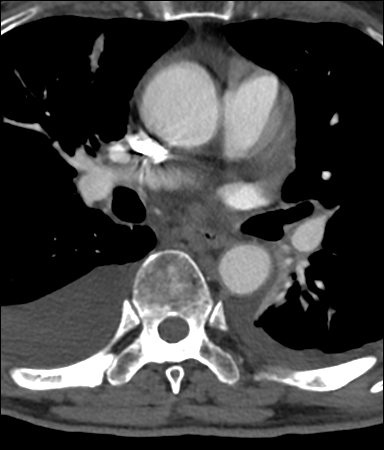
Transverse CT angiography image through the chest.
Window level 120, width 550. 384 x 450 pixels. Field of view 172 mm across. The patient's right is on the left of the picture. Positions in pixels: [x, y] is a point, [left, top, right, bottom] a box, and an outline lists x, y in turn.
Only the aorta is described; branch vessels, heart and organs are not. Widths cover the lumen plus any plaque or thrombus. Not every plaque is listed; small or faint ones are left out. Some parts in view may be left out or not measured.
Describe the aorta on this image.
Proximal ascending aorta [143, 63, 222, 147]: borderline calibre; not dissected or narrowed, about 36 mm across. Patent lumen: near 240 HU.
Descending thoracic aorta [219, 245, 269, 293]: no aneurysm, dissection or stenosis, 24 x 22 mm. Patent lumen: about 230 HU.